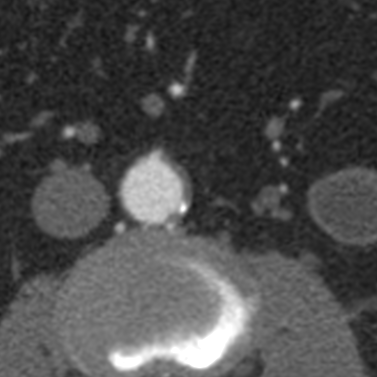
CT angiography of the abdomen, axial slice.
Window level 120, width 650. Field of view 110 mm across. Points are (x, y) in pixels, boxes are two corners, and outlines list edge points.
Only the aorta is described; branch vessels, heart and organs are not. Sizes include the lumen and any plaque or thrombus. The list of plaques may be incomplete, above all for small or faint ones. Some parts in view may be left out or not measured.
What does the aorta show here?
[{"segment": "abdominal aorta", "location": "(121, 157)-(194, 222)", "finding": "single lumen, without aneurysm or stenosis", "size": "about 20 mm across", "lumen": "outline (149, 157) (159, 157) (182, 184) (184, 202) (164, 222) (136, 218) (126, 208) (121, 194) (128, 171), about 290 HU", "non-calcified wall material": "outline (169, 158) (183, 165) (192, 176) (194, 195) (183, 195) (179, 169) (166, 163), along the left anterior wall, near 30 HU", "wall calcification": "(183, 208), along the left posterior wall"}]